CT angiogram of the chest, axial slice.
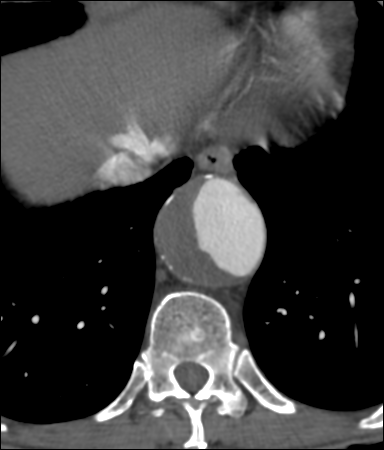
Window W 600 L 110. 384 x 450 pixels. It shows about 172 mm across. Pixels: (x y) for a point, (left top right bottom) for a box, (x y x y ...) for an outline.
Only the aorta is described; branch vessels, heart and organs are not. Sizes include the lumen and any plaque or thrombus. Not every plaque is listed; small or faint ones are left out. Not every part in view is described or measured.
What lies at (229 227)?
Lumen of the descending thoracic aorta.
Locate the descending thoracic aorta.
(156 179 263 285).
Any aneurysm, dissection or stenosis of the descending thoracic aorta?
Aneurysmal dilatation.
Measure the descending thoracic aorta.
About 48 mm across.
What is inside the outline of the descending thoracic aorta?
Lumen: (229 227), along the left wall. Non-calcified plaque or thrombus: outline (198 180 203 180 203 183 192 203 192 219 198 246 207 252 221 269 236 276 235 279 220 285 198 285 189 278 180 278 175 273 176 269 161 256 156 243 156 222 159 213 170 204 174 192), along the right wall.